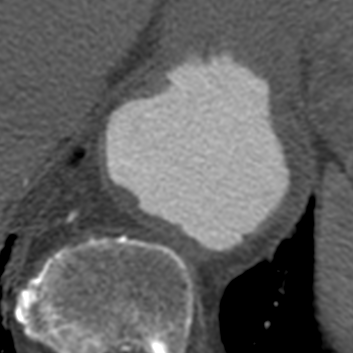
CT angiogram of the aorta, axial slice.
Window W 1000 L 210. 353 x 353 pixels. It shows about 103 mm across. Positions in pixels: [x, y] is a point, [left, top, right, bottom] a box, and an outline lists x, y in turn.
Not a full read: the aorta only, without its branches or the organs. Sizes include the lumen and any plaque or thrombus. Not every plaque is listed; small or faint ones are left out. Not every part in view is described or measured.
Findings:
Aorta [106, 50, 302, 246]: aneurysmal dilatation, 58 x 57 mm. Lumen: outline [223, 57, 249, 70, 268, 89, 266, 120, 282, 154, 286, 186, 236, 244, 207, 246, 180, 223, 140, 207, 138, 195, 110, 177, 108, 126, 127, 102, 164, 93, 172, 85, 168, 73, 179, 66, 210, 66, 212, 59]. Non-calcified plaque or thrombus: outline [115, 183, 132, 190, 140, 208, 180, 224, 200, 242, 199, 246, 177, 244, 155, 233, 124, 204], on the right posterior side; outline [193, 50, 251, 56, 277, 75, 296, 108, 302, 132, 300, 179, 291, 200, 265, 228, 257, 223, 283, 195, 287, 169, 267, 119, 269, 89, 249, 69, 225, 54, 210, 65, 185, 62, 167, 73, 171, 85, 164, 92, 112, 108, 140, 73], on the left anterior side.
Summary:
Aneurysm of the aorta. Non-calcified plaque or thrombus.